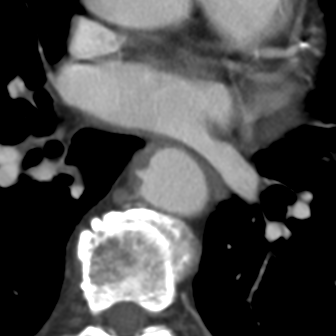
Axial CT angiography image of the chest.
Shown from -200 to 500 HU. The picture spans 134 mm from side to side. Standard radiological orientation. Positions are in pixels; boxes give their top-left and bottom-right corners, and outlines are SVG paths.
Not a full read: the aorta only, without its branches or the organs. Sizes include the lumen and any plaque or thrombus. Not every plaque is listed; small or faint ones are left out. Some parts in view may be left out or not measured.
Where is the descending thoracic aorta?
x1=130 y1=145 x2=205 y2=212.
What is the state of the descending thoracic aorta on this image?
No aneurysm, dissection or stenosis.
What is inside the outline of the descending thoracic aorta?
Patent lumen: near 260 HU. Non-calcified wall material: (x=141, y=162), on the right anterior side.
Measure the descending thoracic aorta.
About 24 mm wide, cut at a slant.